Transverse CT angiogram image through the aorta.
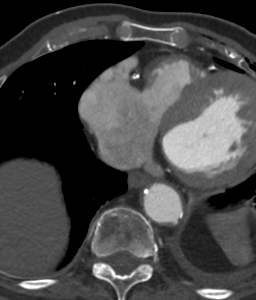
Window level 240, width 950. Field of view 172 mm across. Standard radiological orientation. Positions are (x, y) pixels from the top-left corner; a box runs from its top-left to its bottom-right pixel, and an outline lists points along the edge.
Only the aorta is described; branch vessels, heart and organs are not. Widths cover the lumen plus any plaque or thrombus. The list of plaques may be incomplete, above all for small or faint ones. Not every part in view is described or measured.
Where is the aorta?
(140, 179)-(184, 225).
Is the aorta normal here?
Single lumen, without aneurysm or stenosis.
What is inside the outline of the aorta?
Lumen: outline (155, 183) (162, 183) (171, 187) (179, 197) (181, 211) (177, 219) (173, 222) (158, 222) (152, 219) (145, 211) (144, 196) (151, 197) (150, 187), about 420 HU. Non-calcified wall material: outline (158, 179) (168, 180) (175, 184) (181, 193) (182, 199) (180, 199) (178, 193) (169, 185) (162, 182) (155, 182) (150, 186) (148, 184), on the anterior side, about 50 HU. Wall calcification: (146, 191), on the right anterior side; (180, 215), along the left posterior wall.
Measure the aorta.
About 28 mm wide, cut at a slant.